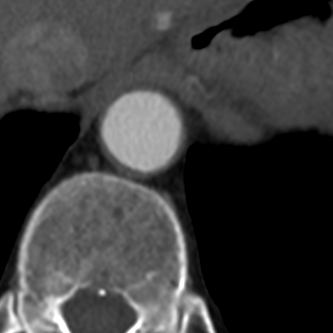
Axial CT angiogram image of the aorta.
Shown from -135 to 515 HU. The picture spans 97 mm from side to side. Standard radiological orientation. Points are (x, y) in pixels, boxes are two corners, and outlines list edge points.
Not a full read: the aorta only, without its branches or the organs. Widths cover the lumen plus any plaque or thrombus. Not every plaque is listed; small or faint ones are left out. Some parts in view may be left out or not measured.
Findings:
Aorta (101, 91)-(180, 178): no aneurysm, dissection or stenosis, about 24 mm across. Lumen: about 300 HU. Non-calcified plaque or thrombus: outline (105, 148) (124, 165) (148, 172) (149, 176) (134, 178) (117, 171) (103, 154), along the right posterior wall.
Conclusion:
No aneurysm, dissection or stenosis here. Atherosclerosis, with non-calcified plaque or thrombus.